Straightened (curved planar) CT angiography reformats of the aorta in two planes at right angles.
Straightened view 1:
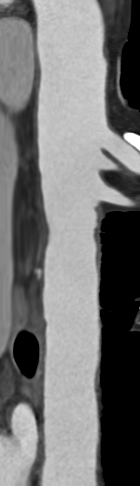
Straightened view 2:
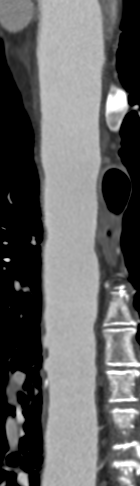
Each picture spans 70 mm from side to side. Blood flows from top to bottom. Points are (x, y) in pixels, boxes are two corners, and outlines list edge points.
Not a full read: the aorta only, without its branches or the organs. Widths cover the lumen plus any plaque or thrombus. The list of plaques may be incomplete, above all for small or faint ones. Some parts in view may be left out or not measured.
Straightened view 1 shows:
Aorta from the ascending part to the descending thoracic part: (34, 0)-(113, 485)
- finding: no aneurysm, dissection or stenosis
- size: greatest width here about 34 mm
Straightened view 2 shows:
Aorta from the ascending part to the descending thoracic part: (37, 0)-(103, 485)
- finding: single lumen, without aneurysm or stenosis
- size: greatest width here about 33 mm
- calcified plaque: (46, 382)
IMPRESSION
No aneurysm, dissection or stenosis here. Atherosclerosis, with calcified plaque.